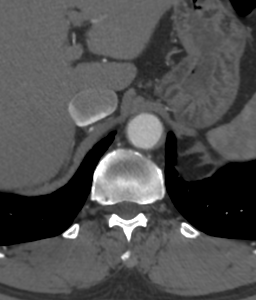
CT angiogram of the aorta, axial slice.
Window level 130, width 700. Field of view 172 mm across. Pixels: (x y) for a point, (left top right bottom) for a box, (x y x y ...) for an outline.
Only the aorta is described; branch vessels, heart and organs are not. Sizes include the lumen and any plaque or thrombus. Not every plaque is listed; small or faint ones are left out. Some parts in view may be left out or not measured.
Findings:
Aorta outline (141 114 154 116 162 129 162 135 159 142 149 148 135 145 128 134 129 123): no aneurysm, dissection or stenosis, 24 x 23 mm.
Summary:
No aneurysm, dissection or stenosis here.